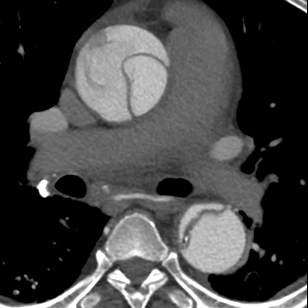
Transverse CT angiography image through the chest.
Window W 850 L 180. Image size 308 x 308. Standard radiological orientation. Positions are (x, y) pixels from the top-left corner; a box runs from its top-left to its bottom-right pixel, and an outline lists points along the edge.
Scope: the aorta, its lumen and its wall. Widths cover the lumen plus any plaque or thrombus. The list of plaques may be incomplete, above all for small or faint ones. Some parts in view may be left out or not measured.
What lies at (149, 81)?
True lumen of the ascending aorta.
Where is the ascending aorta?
(76, 25)-(169, 121).
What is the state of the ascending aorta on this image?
Dissection.
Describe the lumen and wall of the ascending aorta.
True lumen: outline (141, 54) (150, 57) (163, 67) (167, 76) (166, 86) (160, 99) (148, 111) (135, 115) (129, 103) (132, 95) (132, 82) (127, 68) (131, 59), on the left posterior side, about 380 HU. False lumen: (101, 80), near 320 HU.
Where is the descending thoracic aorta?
(178, 203)-(252, 272).
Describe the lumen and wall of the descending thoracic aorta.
True lumen: outline (206, 203) (222, 204) (223, 206) (218, 210) (203, 209) (199, 213) (200, 216) (186, 226) (183, 232) (184, 238) (180, 240) (178, 225) (187, 208) (194, 204), on the right anterior side, about 380 HU. False lumen: outline (227, 206) (238, 217) (244, 229) (244, 250) (238, 260) (225, 271) (201, 271) (185, 259) (181, 250) (193, 240) (188, 236) (189, 231) (193, 229) (193, 224) (200, 217) (222, 213), about 380 HU. Non-calcified plaque or thrombus: (242, 259), on the left posterior side; outline (246, 229) (252, 234) (248, 248) (245, 247), on the left side.
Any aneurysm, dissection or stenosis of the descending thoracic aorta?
Dissected, with a true and a false lumen.
Stanford type A dissection, since it involves the ascending aorta.